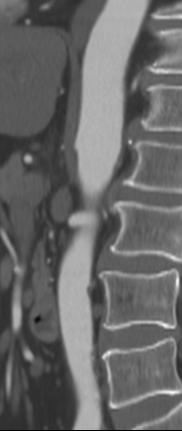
CT angiography of the abdomen, sagittal view.
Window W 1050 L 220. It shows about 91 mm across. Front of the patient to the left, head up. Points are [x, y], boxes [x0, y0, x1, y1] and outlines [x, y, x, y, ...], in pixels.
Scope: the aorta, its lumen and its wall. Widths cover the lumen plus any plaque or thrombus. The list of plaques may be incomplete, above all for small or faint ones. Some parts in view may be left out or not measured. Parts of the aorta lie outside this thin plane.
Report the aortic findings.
Aorta from the descending thoracic part to the abdominal part: outline [107, 0, 147, 0, 147, 3, 124, 67, 119, 152, 107, 183, 96, 195, 87, 195, 78, 172, 76, 148, 81, 115, 82, 69, 92, 29]
- finding: no aneurysm, dissection or stenosis
- size: up to about 22 mm wide on this picture
Abdominal aorta: outline [83, 211, 95, 216, 87, 295, 99, 429, 73, 429, 80, 397, 66, 354, 58, 299, 62, 254, 82, 228, 69, 219]
- finding: no aneurysm, dissection or stenosis
- size: up to about 16 mm wide on this picture